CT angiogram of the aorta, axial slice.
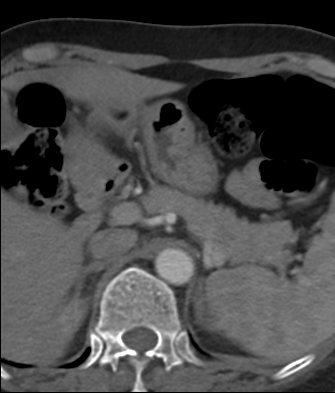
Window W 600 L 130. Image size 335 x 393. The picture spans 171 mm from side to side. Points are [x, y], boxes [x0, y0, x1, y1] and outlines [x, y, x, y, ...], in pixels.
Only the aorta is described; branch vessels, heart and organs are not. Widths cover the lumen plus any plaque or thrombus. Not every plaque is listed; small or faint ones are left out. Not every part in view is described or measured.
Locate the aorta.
Outline [165, 250, 177, 250, 190, 259, 192, 272, 185, 281, 173, 282, 159, 272, 157, 257].
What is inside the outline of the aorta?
Contrast-filled lumen: about 210 HU.
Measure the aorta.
20 x 16 mm.
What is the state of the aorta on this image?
Not aneurysmal, dissected or narrowed.